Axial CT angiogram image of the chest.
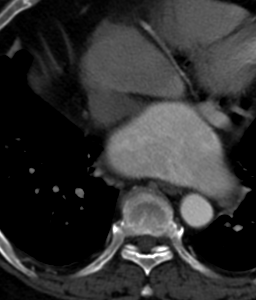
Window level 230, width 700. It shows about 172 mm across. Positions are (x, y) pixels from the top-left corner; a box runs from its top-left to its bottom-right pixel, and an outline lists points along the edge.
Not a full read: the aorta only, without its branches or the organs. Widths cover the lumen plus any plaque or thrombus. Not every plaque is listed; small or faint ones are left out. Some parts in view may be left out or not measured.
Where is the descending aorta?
(181, 195)-(212, 226).
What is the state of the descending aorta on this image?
No aneurysm, dissection or stenosis.
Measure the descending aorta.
About 21 mm across.
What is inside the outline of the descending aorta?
Contrast-filled lumen: near 330 HU.